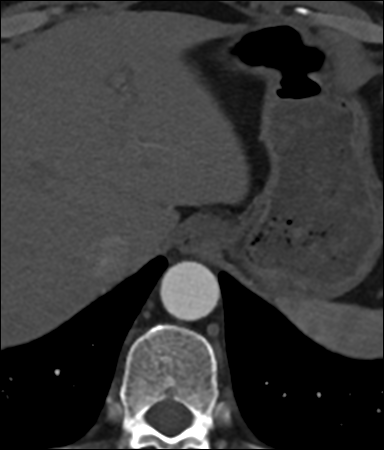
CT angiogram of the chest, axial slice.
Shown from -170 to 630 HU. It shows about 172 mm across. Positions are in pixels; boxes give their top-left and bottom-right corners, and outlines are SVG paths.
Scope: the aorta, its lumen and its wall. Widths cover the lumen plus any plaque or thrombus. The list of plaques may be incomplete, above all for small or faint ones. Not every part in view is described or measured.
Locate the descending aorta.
x1=162 y1=263 x2=216 y2=318.
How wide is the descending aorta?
Diameter about 25 mm.
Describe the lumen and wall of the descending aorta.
Contrast-filled lumen: near 330 HU.
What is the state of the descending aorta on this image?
No aneurysm, dissection or stenosis.